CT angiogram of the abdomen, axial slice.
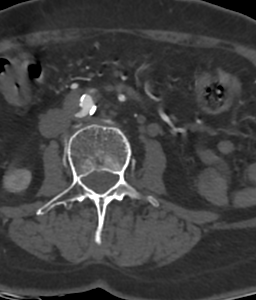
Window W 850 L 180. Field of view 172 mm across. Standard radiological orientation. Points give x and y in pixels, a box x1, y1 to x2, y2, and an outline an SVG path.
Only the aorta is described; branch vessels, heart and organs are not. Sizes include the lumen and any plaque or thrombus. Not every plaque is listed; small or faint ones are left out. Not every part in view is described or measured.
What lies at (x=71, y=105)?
False lumen of the abdominal aorta.
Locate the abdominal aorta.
x1=65 y1=93 x2=92 y2=117.
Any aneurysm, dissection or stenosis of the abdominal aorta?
Dissection.
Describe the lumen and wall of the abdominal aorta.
True lumen: outline M86 95H89L92 99L89 111L86 115L77 117L75 115L82 110V103Z, along the left wall. False lumen: (x=71, y=105), along the right wall, near 60 HU.
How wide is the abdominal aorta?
Measuring 19 by 17 mm.